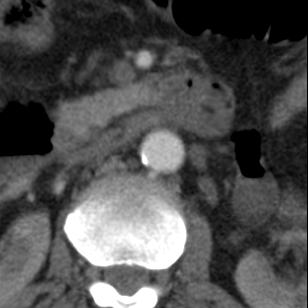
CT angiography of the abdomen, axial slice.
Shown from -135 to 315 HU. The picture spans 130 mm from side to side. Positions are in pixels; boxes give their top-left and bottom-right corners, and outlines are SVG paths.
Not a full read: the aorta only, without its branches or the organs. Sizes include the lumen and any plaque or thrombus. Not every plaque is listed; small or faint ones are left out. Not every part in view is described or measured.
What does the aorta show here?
Abdominal aorta x1=140 y1=134 x2=182 y2=169: no aneurysm, dissection or stenosis, measuring 18 by 15 mm. Calcified plaque: (x=144, y=160), on the right side.